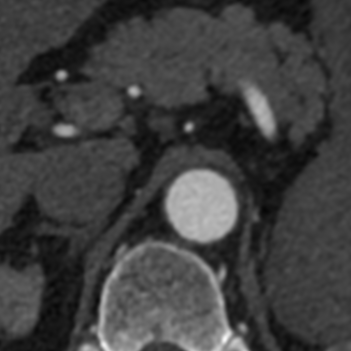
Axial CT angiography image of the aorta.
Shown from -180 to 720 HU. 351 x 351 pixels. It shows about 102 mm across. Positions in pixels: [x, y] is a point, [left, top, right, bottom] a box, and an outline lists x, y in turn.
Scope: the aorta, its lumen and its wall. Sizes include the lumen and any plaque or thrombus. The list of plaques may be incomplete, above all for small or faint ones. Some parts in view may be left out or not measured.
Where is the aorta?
Outline [191, 169, 216, 172, 235, 193, 235, 223, 216, 240, 188, 240, 167, 216, 169, 186].
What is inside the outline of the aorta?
Lumen: near 440 HU.
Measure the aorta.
Diameter about 21 mm.
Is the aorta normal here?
No aneurysm, dissection or stenosis.